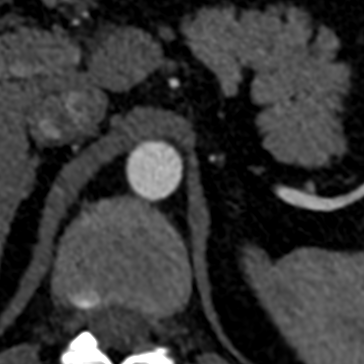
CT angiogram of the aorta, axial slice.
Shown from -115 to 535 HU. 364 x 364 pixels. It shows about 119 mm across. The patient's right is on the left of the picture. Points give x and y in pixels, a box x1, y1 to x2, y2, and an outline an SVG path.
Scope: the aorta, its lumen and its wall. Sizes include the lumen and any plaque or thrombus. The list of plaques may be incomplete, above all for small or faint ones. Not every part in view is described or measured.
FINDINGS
Aorta x1=128 y1=142 x2=180 y2=198: normal, 19 x 17 mm. Patent lumen: near 310 HU.
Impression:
Normal aorta here.